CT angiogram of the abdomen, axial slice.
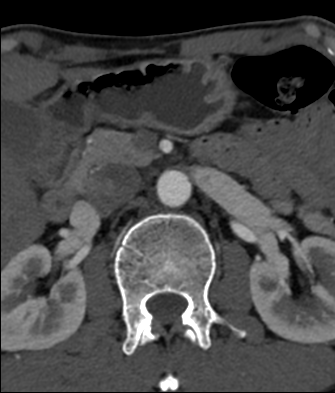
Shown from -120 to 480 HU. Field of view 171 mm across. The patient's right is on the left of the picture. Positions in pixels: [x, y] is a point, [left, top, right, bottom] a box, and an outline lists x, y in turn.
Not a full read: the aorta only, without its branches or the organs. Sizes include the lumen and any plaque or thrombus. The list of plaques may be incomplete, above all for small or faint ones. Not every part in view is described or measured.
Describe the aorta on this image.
Abdominal aorta [157, 170, 190, 206]: normal, about 18 mm across.